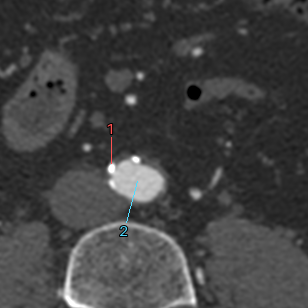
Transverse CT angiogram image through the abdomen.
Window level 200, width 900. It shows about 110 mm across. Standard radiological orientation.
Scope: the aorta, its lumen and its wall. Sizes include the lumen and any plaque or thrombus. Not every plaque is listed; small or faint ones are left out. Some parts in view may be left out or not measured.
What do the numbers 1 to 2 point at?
1. Calcified plaque in the abdominal aorta.
2. Patent lumen of the abdominal aorta.
No aneurysm, dissection or stenosis here. Atherosclerosis, with calcified plaque and non-calcified plaque or thrombus.